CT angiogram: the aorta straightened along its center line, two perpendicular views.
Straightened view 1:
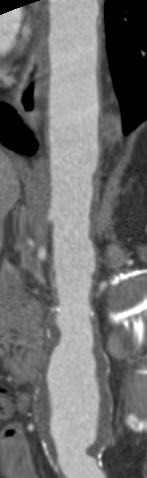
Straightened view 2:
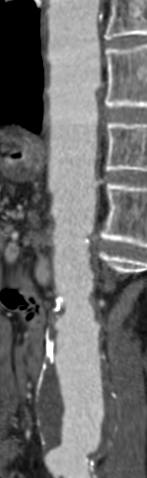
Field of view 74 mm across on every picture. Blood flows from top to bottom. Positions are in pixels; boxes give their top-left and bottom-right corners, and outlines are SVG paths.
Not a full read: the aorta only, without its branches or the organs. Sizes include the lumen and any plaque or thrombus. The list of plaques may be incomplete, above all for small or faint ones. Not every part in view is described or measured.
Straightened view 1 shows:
Aorta from the descending thoracic part to the abdominal part x1=48 y1=0 x2=102 y2=308: no aneurysm, dissection or stenosis, greatest width here about 24 mm. Non-calcified plaque or thrombus: (x=93, y=275); outline M93 185L98 186L99 204L95 211L93 234L89 238L88 217Z; outline M99 159L102 166L98 170L99 173L95 175L98 177L97 181L93 183L92 174Z.
Abdominal aorta x1=33 y1=286 x2=111 y2=477: aneurysmal dilatation, up to about 37 mm wide on this picture. Contrast-filled lumen: (x=73, y=394), about 300 HU. Non-calcified plaque or thrombus: outline M53 313L61 334L59 344L51 354L46 379L52 413L50 434L58 465L54 464L46 443L39 437L38 418L34 415L37 408L33 405L39 391L35 384L41 376L40 366L47 351L45 343L50 338L46 327Z; (x=60, y=473); outline M96 329L100 348L104 352L102 356L108 363L103 373L107 380L106 385L109 387L108 422L110 429L107 433L108 441L95 453L93 458L86 454V448L92 444L96 436L100 398L95 377V359L91 350L92 331Z.
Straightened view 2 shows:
Aorta from the descending thoracic part to the abdominal part x1=44 y1=0 x2=102 y2=302: no aneurysm, dissection or stenosis, greatest width here about 25 mm. Non-calcified plaque or thrombus: (x=92, y=258). Calcified plaque: (x=86, y=241).
Abdominal aorta x1=34 y1=296 x2=116 y2=477: aneurysmal dilatation, up to about 38 mm wide on this picture. Contrast-filled lumen: (x=79, y=369). Non-calcified plaque or thrombus: (x=51, y=409); (x=108, y=415). Calcified plaque: (x=49, y=351); (x=58, y=307).
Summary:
Aneurysm of the abdominal aorta. Calcified plaque and non-calcified plaque or thrombus.